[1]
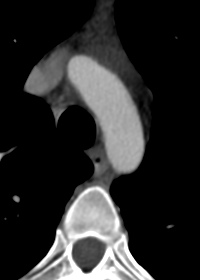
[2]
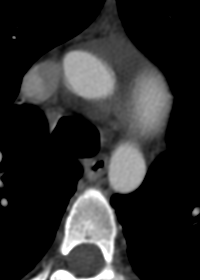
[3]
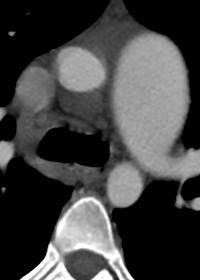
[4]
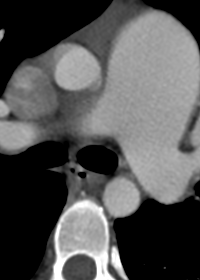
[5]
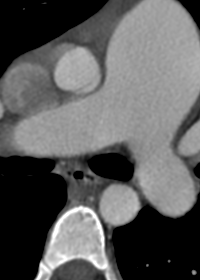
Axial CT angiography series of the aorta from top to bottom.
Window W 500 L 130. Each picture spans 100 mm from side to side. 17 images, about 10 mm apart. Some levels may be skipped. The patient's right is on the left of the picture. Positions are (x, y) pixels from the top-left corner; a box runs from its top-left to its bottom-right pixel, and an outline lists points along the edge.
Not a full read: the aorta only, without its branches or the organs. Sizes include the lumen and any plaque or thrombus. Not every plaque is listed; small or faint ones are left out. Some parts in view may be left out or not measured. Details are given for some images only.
Image 4. Ascending aorta outline (64, 45) (83, 47) (95, 58) (99, 66) (97, 81) (92, 81) (79, 89) (65, 88) (57, 82) (56, 54): normal, diameter about 23 mm. Descending aorta outline (117, 178) (125, 178) (133, 183) (138, 191) (137, 206) (125, 215) (112, 214) (104, 203) (105, 189): normal, measuring 19 by 18 mm.
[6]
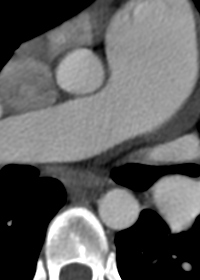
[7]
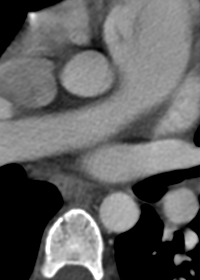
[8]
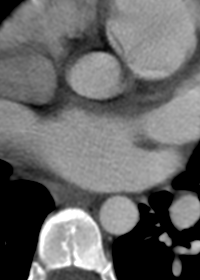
Image 7. Ascending aorta outline (78, 55) (91, 59) (100, 58) (106, 65) (110, 82) (102, 92) (82, 95) (72, 92) (64, 85) (65, 69): normal, 24 x 20 mm. Descending aorta outline (112, 194) (129, 195) (135, 204) (137, 219) (126, 229) (109, 230) (101, 219) (100, 207): normal, about 19 mm across.
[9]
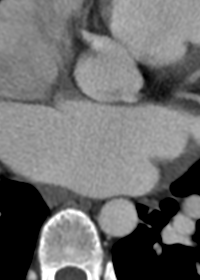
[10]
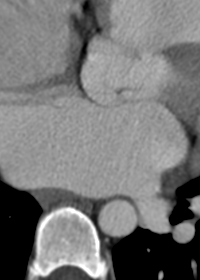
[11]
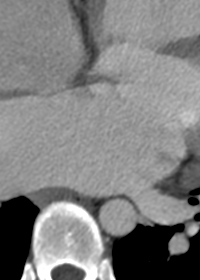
Image 9. Proximal ascending aorta outline (106, 51) (116, 51) (133, 61) (135, 70) (141, 79) (141, 85) (131, 100) (97, 100) (80, 87) (76, 79) (77, 64) (82, 59) (96, 58): normal, short axis about 25 mm (oblique cut). Descending aorta outline (115, 199) (127, 200) (135, 211) (135, 225) (127, 233) (107, 233) (101, 227) (101, 210): unremarkable, 19 x 18 mm.
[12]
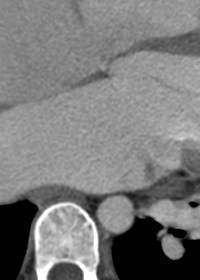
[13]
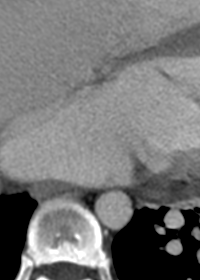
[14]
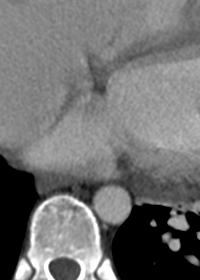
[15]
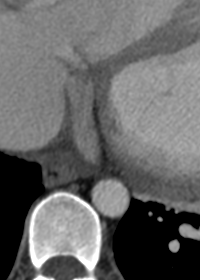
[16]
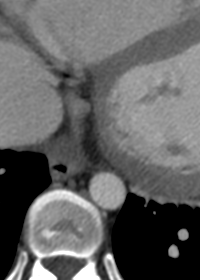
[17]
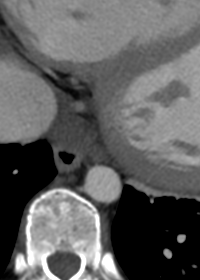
Image 12. Descending aorta outline (114, 196) (122, 196) (130, 205) (130, 222) (119, 232) (107, 229) (99, 218) (101, 205): unremarkable, diameter about 17 mm.
Summary:
Normal aorta on these images.